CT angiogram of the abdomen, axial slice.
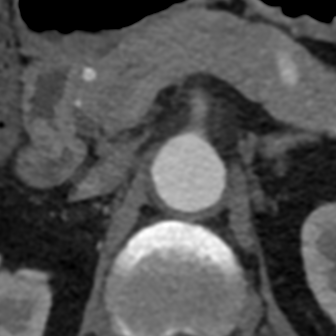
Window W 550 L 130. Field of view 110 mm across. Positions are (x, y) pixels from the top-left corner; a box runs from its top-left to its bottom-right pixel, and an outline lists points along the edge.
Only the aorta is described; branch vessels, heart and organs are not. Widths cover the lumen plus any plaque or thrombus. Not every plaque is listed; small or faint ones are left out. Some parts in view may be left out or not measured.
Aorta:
Abdominal aorta (152, 133)-(223, 211): single lumen, without aneurysm or stenosis, about 24 mm across.
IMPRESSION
No aneurysm, dissection or stenosis here.